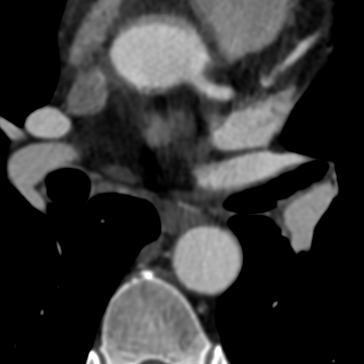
CT angiography of the chest, axial slice.
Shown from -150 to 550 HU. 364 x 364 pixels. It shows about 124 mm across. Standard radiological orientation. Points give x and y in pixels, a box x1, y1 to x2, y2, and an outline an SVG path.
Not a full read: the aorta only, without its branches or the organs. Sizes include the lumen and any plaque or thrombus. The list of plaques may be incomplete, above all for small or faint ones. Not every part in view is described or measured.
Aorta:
Proximal ascending aorta outline M141 22H172L180 28H190L208 54L202 76L198 80L180 78L168 86H137L129 82L117 70L111 50L125 30Z: not aneurysmal, dissected or narrowed, short axis about 22 mm (oblique cut).
Descending aorta outline M193 228H217L237 246V272L221 290L202 292L190 288L177 275L175 248Z: not aneurysmal, dissected or narrowed, 23 x 22 mm. Patent lumen: near 330 HU.
IMPRESSION
No aneurysm, dissection or stenosis here.